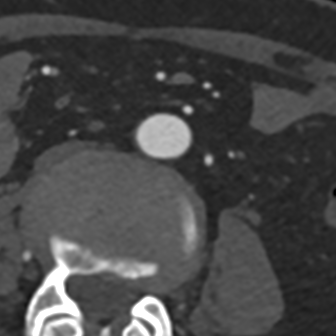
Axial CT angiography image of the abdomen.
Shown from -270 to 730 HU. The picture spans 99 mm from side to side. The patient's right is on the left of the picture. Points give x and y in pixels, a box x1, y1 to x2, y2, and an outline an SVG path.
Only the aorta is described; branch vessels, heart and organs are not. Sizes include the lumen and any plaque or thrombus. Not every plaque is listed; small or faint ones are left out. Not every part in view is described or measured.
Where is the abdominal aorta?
x1=139 y1=116 x2=188 y2=156.
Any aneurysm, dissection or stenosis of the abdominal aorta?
Single lumen, without aneurysm or stenosis.
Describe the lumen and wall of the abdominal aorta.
Lumen: about 450 HU.
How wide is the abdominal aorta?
Measuring 15 by 12 mm.